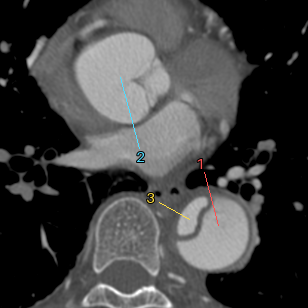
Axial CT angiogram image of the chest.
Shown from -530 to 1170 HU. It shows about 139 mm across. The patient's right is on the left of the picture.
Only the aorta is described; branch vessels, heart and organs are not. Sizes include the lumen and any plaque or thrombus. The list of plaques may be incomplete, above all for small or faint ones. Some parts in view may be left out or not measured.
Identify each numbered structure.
1. False lumen of the descending thoracic aorta.
2. Patent lumen of the proximal ascending aorta.
3. True lumen of the descending thoracic aorta.
Mild dilatation of the proximal ascending aorta. Dissection of the descending thoracic aorta. The ascending aorta is spared here and on the rest of the scan: Stanford type B.